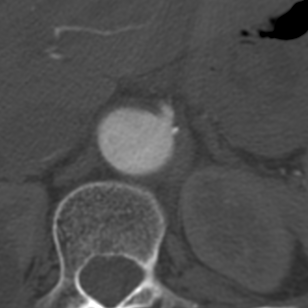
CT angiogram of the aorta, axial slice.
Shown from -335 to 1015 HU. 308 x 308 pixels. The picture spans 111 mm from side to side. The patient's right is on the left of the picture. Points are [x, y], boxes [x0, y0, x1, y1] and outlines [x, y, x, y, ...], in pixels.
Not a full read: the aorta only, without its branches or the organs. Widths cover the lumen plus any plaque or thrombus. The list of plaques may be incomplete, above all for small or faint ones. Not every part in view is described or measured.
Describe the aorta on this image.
Aorta [96, 106, 179, 176]: mildly dilated, short axis about 26 mm (oblique cut). Wall calcification: [174, 130], on the left side.